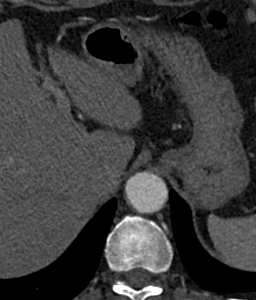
Transverse CT angiogram image through the aorta.
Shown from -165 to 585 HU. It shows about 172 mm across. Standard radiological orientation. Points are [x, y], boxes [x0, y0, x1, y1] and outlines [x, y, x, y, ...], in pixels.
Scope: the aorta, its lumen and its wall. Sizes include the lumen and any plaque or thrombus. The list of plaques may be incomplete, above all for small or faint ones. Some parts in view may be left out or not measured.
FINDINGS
Aorta [126, 173, 166, 211]: not aneurysmal, dissected or narrowed, about 26 mm across.
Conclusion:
No aneurysm, dissection or stenosis here.